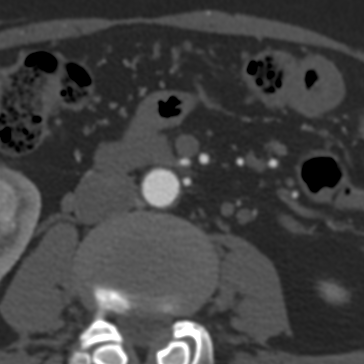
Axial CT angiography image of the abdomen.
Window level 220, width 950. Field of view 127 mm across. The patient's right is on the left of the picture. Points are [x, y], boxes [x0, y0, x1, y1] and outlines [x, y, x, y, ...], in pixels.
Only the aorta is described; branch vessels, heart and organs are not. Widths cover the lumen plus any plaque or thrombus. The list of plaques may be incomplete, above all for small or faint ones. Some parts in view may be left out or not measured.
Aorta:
Abdominal aorta [143, 169, 182, 206]: no aneurysm, dissection or stenosis, about 14 mm across. Lumen: about 430 HU.
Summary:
No aneurysm, dissection or stenosis here.